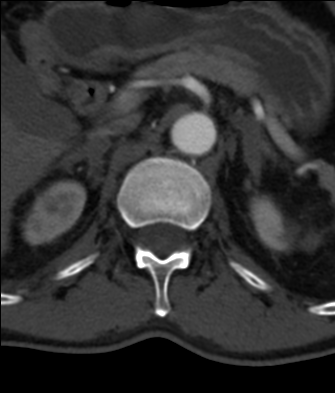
CT angiography of the abdomen, axial slice.
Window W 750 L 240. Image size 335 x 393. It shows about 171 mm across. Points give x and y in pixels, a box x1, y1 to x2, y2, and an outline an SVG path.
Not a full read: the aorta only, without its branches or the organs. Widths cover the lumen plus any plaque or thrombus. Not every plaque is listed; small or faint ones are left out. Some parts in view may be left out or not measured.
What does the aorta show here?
Abdominal aorta x1=173 y1=114 x2=214 y2=152: no aneurysm, dissection or stenosis, measuring 22 by 20 mm. Patent lumen: near 360 HU.